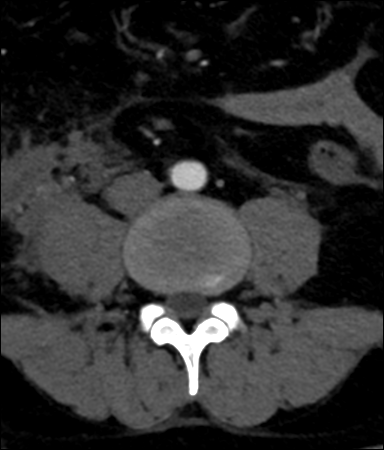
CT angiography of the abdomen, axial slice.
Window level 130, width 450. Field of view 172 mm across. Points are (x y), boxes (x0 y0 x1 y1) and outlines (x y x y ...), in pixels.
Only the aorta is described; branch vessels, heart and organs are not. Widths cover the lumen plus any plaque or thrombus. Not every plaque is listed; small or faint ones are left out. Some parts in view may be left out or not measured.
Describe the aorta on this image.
Abdominal aorta: outline (183 162 199 164 204 169 204 182 198 188 180 188 173 182 173 169)
- finding: unremarkable
- size: measuring 15 by 12 mm
- patent lumen: about 230 HU